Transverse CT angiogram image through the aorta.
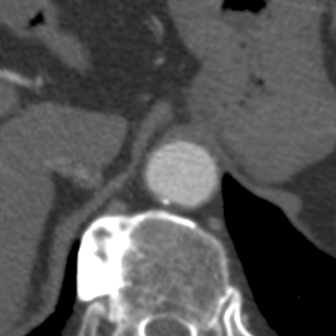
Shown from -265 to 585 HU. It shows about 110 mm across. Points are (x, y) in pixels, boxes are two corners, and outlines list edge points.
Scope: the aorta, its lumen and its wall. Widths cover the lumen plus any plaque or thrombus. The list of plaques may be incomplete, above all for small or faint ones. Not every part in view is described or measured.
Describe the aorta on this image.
[{"segment": "aorta", "location": "(145, 142)-(216, 209)", "finding": "not aneurysmal, dissected or narrowed", "size": "23 x 22 mm", "contrast-filled lumen": "about 310 HU"}]